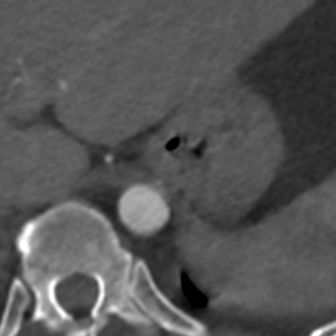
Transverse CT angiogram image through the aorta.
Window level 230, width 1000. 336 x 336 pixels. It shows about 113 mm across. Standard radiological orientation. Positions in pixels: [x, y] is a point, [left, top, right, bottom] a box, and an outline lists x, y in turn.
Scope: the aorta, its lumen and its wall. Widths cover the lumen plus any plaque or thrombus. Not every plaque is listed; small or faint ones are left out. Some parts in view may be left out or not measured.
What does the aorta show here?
Aorta: [119, 187, 166, 229]
- finding: normal
- size: measuring 16 by 14 mm